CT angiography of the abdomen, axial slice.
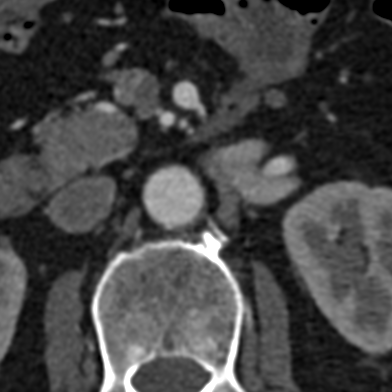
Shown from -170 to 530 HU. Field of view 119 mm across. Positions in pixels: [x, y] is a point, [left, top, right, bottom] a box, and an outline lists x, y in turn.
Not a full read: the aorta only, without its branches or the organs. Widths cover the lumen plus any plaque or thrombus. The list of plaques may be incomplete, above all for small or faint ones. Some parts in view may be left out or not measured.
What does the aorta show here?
[{"segment": "abdominal aorta", "location": "[145, 170, 204, 227]", "finding": "single lumen, without aneurysm or stenosis", "size": "measuring 19 by 17 mm"}]